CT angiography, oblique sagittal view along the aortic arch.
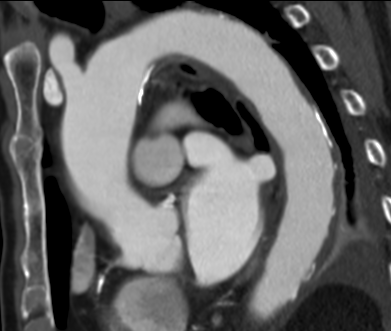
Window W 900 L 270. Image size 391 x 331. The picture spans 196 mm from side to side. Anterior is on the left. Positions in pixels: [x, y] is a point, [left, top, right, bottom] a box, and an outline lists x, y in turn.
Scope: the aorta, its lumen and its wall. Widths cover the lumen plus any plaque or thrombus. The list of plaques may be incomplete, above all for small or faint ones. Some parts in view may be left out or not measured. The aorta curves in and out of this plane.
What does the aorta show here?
Aorta from the ascending part to the descending thoracic part [62, 3, 341, 317]: slightly wide in the ascending part (borderline), with no dissection or stenosis, greatest width here about 36 mm. Non-calcified wall material: outline [181, 3, 192, 3, 200, 7, 198, 11, 180, 9]; outline [270, 136, 274, 138, 282, 151, 281, 159, 276, 156, 276, 147, 269, 141]; outline [336, 177, 341, 180, 340, 200, 334, 197, 333, 192, 332, 183]. Calcified plaque: [141, 92]; [317, 116].